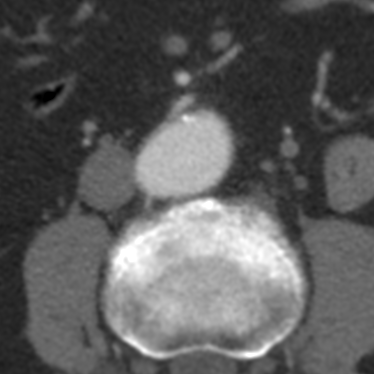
Transverse CT angiography image through the abdomen.
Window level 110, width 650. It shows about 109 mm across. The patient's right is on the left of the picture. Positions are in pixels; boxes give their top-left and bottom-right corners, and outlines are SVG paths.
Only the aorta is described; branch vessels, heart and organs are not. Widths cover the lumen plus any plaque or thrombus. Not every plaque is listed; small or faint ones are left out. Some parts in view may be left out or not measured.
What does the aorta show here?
Abdominal aorta outline M182 114H212L224 126L229 138L226 166L220 177L200 192L150 194L138 180V156Z: no aneurysm, dissection or stenosis, about 22 mm wide, cut at a slant.